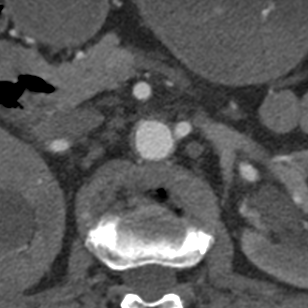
Transverse CT angiography image through the aorta.
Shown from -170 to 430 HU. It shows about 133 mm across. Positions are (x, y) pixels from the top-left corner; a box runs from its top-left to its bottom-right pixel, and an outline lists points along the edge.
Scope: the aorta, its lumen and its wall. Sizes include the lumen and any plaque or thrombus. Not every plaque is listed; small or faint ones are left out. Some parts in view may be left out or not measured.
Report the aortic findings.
[{"segment": "aorta", "location": "outline (144, 118) (157, 118) (179, 129) (179, 137) (174, 141) (173, 149) (159, 160) (141, 158) (132, 149) (131, 131) (134, 125)", "finding": "no aneurysm, dissection or stenosis", "size": "21 x 19 mm", "contrast-filled lumen": "near 250 HU"}]